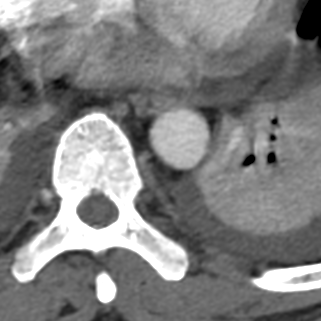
Transverse CT angiogram image through the chest.
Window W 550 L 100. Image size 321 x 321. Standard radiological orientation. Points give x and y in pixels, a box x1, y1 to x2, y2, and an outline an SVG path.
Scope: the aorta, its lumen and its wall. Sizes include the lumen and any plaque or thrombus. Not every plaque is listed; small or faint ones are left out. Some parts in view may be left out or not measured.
FINDINGS
Descending thoracic aorta x1=151 y1=110 x2=208 y2=166: not aneurysmal, dissected or narrowed.
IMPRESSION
No aneurysm, dissection or stenosis here.